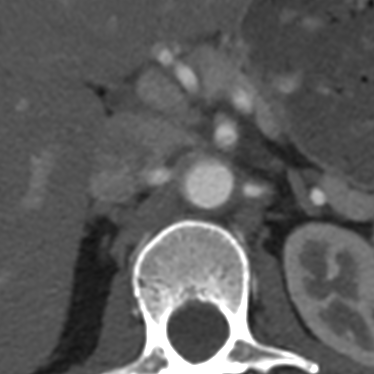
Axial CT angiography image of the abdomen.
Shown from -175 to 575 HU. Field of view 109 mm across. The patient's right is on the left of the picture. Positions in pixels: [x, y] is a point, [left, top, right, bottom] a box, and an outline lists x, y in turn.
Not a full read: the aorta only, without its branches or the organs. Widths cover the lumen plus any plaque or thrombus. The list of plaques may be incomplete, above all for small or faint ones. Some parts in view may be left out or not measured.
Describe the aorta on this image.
Abdominal aorta [179, 150, 231, 207]: not aneurysmal, dissected or narrowed, about 14 mm wide, cut at a slant. Patent lumen: outline [200, 162, 217, 162, 231, 174, 229, 194, 214, 207, 195, 204, 186, 192, 186, 176].